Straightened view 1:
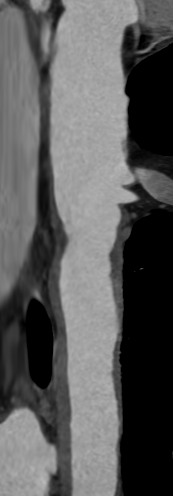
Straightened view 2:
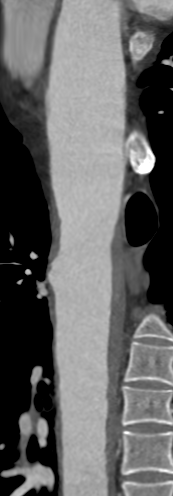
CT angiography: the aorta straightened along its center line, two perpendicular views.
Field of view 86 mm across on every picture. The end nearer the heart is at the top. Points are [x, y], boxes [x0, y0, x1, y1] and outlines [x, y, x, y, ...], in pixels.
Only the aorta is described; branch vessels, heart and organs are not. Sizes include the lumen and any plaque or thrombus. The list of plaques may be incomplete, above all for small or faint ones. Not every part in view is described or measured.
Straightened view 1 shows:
Ascending aorta [50, 0, 127, 126]: borderline calibre; not dissected or narrowed, greatest width here about 36 mm.
Aorta from the arch to the descending thoracic part [47, 116, 136, 495]: non-enhancing thickening of the wall, greatest width here about 38 mm. Lumen: outline [121, 116, 126, 155, 117, 167, 126, 165, 134, 180, 121, 185, 131, 195, 117, 204, 120, 218, 108, 253, 118, 323, 110, 372, 119, 422, 115, 488, 114, 495, 72, 495, 72, 413, 59, 288, 69, 236, 54, 197, 50, 128], near 320 HU. Wall thickening: outline [50, 186, 68, 236, 59, 262, 58, 288, 71, 413, 71, 495, 58, 495, 62, 483, 57, 481, 61, 473, 56, 428, 60, 358, 58, 320, 47, 279, 57, 246, 49, 210]; outline [120, 203, 129, 215, 121, 228, 129, 227, 130, 233, 121, 247, 122, 309, 118, 313, 110, 278, 109, 253, 121, 218]; outline [114, 360, 118, 364, 117, 377, 120, 392, 118, 398, 115, 396, 116, 388, 111, 373].
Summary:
Borderline calibre of the ascending aorta. Non-enhancing wall thickening of the aortic arch and descending thoracic aorta.